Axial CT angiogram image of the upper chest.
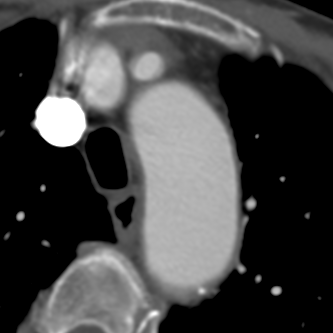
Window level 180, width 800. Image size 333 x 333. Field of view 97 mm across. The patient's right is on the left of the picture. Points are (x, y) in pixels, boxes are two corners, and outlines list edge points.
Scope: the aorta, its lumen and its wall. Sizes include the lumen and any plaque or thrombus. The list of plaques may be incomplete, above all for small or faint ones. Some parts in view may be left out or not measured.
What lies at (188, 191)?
Lumen of the aortic arch.
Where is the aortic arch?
(134, 85)-(234, 286).
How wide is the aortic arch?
Cut lengthwise, about 26 mm wide.
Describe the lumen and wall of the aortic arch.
Lumen: about 340 HU.
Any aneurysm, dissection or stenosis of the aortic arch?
No aneurysm, dissection or stenosis.